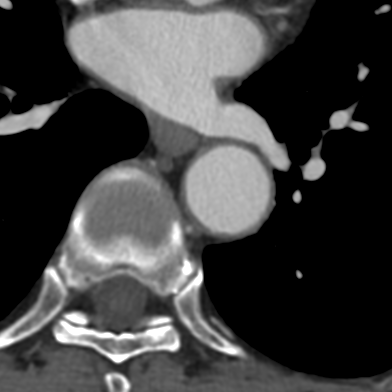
CT angiogram of the chest, axial slice.
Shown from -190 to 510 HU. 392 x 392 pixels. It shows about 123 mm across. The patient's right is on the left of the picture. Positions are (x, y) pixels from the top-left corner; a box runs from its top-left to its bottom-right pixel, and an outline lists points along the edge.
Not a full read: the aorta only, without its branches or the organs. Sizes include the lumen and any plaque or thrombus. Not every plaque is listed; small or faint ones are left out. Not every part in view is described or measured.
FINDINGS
Descending thoracic aorta (187, 146)-(268, 231): not aneurysmal, dissected or narrowed, 27 x 26 mm.
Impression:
No aneurysm, dissection or stenosis here.